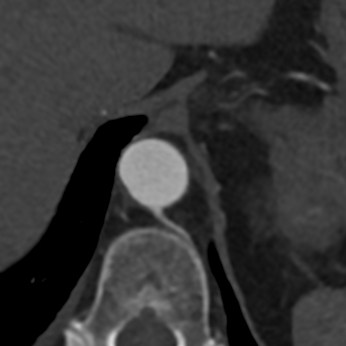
CT angiogram of the aorta, axial slice.
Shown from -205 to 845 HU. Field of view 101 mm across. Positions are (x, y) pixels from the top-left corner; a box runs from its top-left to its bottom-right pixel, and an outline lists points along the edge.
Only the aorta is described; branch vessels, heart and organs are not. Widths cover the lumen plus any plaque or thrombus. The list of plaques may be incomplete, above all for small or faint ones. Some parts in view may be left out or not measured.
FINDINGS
Aorta (120, 139)-(185, 207): single lumen, without aneurysm or stenosis, measuring 20 by 18 mm.
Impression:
No aneurysm, dissection or stenosis here.